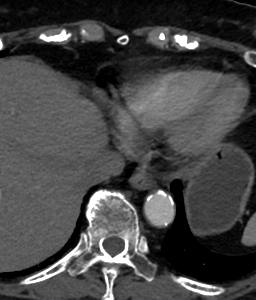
Transverse CT angiography image through the aorta.
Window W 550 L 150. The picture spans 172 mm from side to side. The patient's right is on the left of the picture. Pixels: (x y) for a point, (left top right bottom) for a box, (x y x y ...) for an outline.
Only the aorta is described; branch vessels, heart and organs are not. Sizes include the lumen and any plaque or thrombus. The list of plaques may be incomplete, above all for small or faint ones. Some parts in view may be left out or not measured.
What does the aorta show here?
Aorta (144 190 175 226): single lumen, without aneurysm or stenosis, measuring 25 by 21 mm. Lumen: near 220 HU. Calcified plaque: (149 198), on the right anterior side.